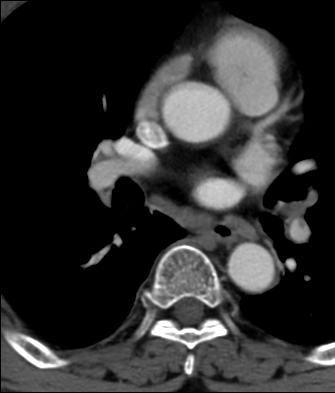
CT angiogram of the chest, axial slice.
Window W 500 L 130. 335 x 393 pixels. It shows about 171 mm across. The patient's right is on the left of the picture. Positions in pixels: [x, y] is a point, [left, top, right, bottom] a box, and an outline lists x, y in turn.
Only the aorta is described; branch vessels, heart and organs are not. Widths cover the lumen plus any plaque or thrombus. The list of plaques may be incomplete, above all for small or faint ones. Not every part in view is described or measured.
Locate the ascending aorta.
[164, 84, 227, 140].
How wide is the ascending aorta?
Short axis about 29 mm (oblique cut).
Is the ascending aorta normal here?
Single lumen, without aneurysm or stenosis.
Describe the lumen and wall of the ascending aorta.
Lumen: near 250 HU.
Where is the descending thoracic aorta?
[229, 245, 271, 289].
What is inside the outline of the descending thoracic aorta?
Lumen: about 240 HU.
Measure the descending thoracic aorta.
24 x 21 mm.
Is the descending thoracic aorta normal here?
No aneurysm, dissection or stenosis.